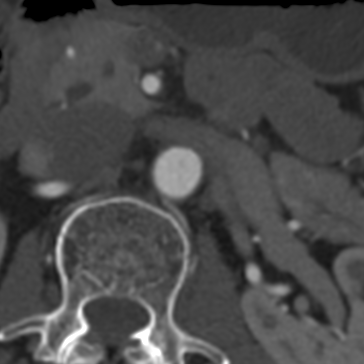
CT angiography of the abdomen, axial slice.
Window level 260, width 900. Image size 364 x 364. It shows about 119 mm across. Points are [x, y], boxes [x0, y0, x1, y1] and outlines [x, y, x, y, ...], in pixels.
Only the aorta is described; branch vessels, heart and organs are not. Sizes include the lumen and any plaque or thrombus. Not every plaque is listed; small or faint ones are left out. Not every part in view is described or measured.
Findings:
Abdominal aorta outline [172, 148, 187, 150, 200, 165, 195, 184, 181, 196, 166, 194, 156, 182, 156, 164]: not aneurysmal, dissected or narrowed, measuring 16 by 14 mm. Patent lumen: about 370 HU.
Impression:
No aneurysm, dissection or stenosis here.